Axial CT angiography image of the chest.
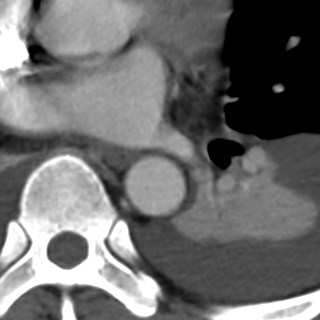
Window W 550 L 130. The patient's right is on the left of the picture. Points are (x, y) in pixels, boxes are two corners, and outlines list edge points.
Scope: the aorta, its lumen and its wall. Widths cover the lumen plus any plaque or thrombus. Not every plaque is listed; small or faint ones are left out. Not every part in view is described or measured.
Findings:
Descending aorta (127, 159)-(181, 213): single lumen, without aneurysm or stenosis. Patent lumen: about 200 HU.
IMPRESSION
No aneurysm, dissection or stenosis here.